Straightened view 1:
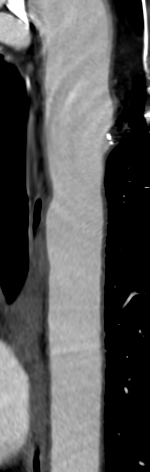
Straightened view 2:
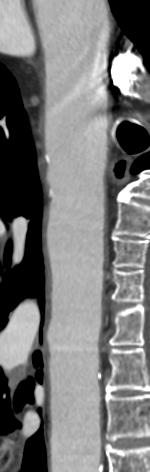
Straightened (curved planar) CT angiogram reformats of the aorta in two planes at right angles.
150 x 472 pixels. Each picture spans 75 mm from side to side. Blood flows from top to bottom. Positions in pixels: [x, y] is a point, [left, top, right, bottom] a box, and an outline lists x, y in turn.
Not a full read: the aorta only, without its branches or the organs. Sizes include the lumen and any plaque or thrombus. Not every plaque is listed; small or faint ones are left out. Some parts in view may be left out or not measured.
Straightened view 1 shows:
[{"segment": "aorta from the ascending part to the descending thoracic part", "location": "[29, 0, 115, 471]", "finding": "borderline in width in the ascending part, below aneurysm size; no dissection or stenosis", "size": "greatest width here about 35 mm", "calcified plaque": "[108, 136]"}]
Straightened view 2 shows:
[{"segment": "aorta from the ascending part to the descending thoracic part", "location": "[32, 0, 110, 471]", "finding": "no dissection or stenosis seen; the true width is hard to judge on this cut", "size": "up to about 34 mm wide on this picture", "non-calcified plaque or thrombus": "[43, 166]; [48, 272]", "calcified plaque": "[47, 158]; [99, 376]; [100, 469]"}]
Conclusion:
Borderline calibre of the ascending aorta. Atherosclerosis, with calcified and non-calcified wall material.